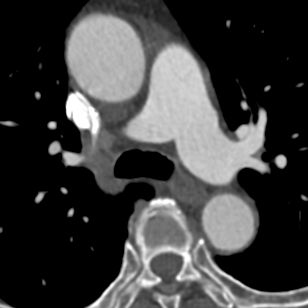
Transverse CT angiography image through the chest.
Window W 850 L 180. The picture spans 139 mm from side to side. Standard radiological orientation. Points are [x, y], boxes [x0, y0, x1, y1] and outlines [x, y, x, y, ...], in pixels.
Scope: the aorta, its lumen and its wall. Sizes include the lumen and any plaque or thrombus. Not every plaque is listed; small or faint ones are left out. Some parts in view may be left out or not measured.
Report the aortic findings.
Ascending aorta [68, 14, 144, 101]: no dissection or stenosis seen; the true width is hard to judge on this cut, about 34 mm wide, cut at a slant. Lumen: near 360 HU.
Descending thoracic aorta [202, 195, 256, 250]: no aneurysm, dissection or stenosis, measuring 26 by 25 mm. Non-calcified plaque or thrombus: [248, 201], on the left anterior side.